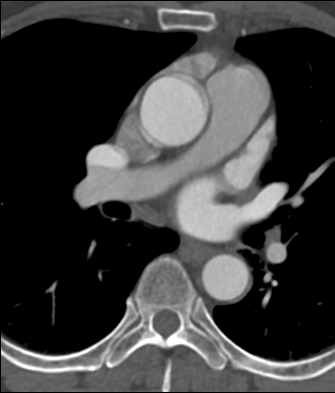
Axial CT angiography image of the chest.
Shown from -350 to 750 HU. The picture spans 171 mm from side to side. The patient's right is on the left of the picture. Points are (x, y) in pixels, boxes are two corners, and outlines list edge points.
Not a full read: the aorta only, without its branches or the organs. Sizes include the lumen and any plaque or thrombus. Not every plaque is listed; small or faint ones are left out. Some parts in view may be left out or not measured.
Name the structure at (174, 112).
Contrast-filled lumen of the proximal ascending aorta.
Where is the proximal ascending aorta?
(138, 71)-(210, 146).
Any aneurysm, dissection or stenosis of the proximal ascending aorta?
Borderline in width, below aneurysm size; no dissection or stenosis.
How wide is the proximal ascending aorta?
Diameter about 37 mm.
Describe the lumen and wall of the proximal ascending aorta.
Contrast-filled lumen: about 450 HU.
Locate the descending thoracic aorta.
(202, 255)-(248, 299).
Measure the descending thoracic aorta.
About 24 mm across.
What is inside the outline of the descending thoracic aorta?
Contrast-filled lumen: about 430 HU.
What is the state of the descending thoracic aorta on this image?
Single lumen, without aneurysm or stenosis.